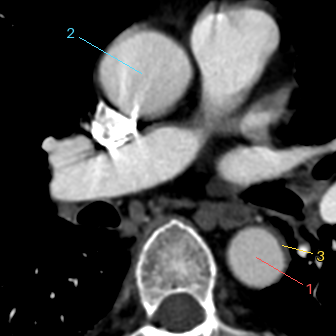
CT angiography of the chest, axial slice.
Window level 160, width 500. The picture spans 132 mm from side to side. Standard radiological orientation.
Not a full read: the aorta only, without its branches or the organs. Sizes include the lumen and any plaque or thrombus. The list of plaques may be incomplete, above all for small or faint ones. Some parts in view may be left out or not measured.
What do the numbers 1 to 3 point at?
1. Patent lumen of the descending thoracic aorta.
2. Patent lumen of the proximal ascending aorta.
3. Non-calcified wall material in the descending thoracic aorta.
No dissection or stenosis here. Atherosclerosis, with non-calcified plaque or thrombus.